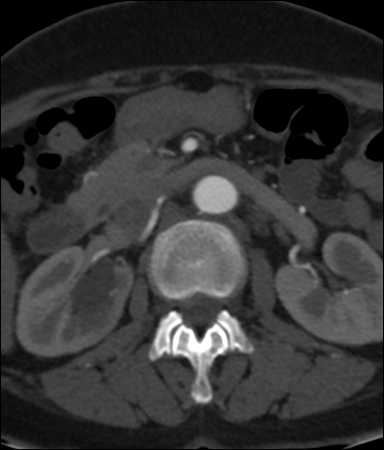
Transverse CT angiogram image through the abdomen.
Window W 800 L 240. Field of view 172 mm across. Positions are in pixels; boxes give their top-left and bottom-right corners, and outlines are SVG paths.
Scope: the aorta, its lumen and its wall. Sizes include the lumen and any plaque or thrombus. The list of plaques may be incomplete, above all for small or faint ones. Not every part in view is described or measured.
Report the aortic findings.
Abdominal aorta x1=194 y1=177 x2=236 y2=212: not aneurysmal, dissected or narrowed, measuring 19 by 16 mm.